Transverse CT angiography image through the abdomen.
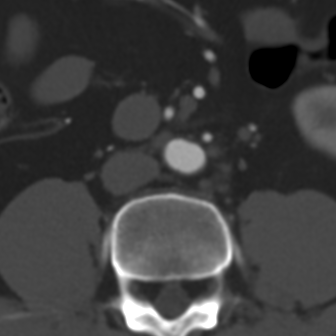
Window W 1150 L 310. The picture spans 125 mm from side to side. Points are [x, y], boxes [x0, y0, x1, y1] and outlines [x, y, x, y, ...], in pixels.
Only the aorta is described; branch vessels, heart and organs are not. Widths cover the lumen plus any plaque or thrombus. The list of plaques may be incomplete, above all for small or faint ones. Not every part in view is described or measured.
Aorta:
Abdominal aorta [165, 140, 205, 173]: single lumen, without aneurysm or stenosis, short axis about 12 mm (oblique cut).
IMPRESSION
No aneurysm, dissection or stenosis here.